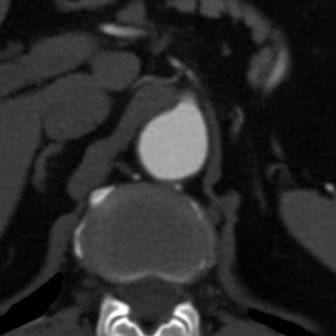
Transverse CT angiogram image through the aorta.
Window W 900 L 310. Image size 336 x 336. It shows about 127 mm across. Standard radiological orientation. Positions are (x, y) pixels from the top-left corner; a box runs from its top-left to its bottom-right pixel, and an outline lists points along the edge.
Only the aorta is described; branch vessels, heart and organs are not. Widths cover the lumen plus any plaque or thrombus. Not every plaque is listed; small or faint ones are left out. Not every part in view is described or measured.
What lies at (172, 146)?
Patent lumen of the aorta.
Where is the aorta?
(137, 113)-(209, 181).
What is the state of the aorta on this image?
Not aneurysmal, dissected or narrowed.
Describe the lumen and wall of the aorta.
Patent lumen: about 440 HU.
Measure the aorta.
About 27 mm across.